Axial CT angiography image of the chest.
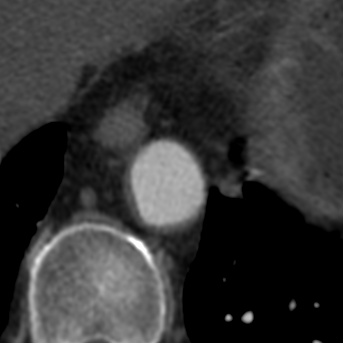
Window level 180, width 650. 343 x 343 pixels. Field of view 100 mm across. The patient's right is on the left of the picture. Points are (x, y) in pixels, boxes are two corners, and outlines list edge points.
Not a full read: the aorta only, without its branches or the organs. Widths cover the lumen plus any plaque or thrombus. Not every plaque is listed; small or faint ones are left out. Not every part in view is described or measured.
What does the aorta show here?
Descending aorta (132, 143)-(198, 223): not aneurysmal, dissected or narrowed, short axis about 19 mm (oblique cut). Contrast-filled lumen: near 280 HU.